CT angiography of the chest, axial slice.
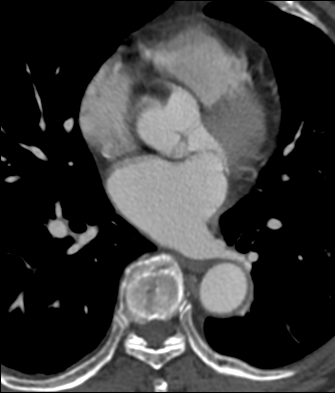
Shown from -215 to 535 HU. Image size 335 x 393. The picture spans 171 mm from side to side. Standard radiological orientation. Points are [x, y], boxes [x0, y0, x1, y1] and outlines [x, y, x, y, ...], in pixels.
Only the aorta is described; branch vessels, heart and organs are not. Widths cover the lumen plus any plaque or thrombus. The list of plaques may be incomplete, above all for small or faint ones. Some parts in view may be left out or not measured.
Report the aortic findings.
Descending aorta: [200, 263, 245, 311]
- finding: single lumen, without aneurysm or stenosis
- size: 26 x 22 mm